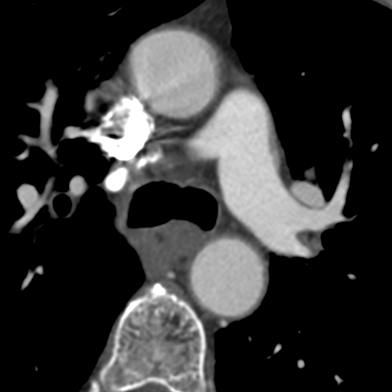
CT angiogram of the chest, axial slice.
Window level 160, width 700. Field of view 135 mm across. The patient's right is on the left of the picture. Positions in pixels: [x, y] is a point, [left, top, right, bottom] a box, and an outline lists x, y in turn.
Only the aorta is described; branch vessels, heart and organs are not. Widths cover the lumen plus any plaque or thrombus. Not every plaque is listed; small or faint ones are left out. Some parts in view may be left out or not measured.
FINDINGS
Ascending aorta outline [163, 29, 192, 31, 216, 53, 218, 88, 196, 114, 168, 116, 153, 112, 133, 96, 129, 55, 143, 37]: not aneurysmal, dissected or narrowed, 32 x 30 mm. Patent lumen: about 290 HU.
Descending aorta outline [217, 238, 243, 240, 263, 262, 263, 290, 257, 302, 236, 317, 223, 317, 206, 309, 190, 285, 195, 256]: no aneurysm, dissection or stenosis, diameter about 27 mm.
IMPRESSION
No aneurysm, dissection or stenosis here.